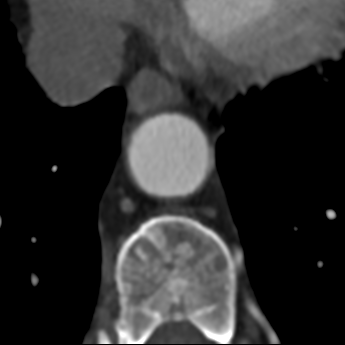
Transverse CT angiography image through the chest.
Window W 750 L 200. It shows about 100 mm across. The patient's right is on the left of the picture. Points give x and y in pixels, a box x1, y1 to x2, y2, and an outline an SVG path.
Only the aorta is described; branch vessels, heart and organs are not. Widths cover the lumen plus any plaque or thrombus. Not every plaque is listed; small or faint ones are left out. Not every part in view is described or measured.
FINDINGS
Descending aorta x1=130 y1=115 x2=205 y2=195: single lumen, without aneurysm or stenosis, diameter about 23 mm. Patent lumen: about 310 HU.
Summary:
No aneurysm, dissection or stenosis here.